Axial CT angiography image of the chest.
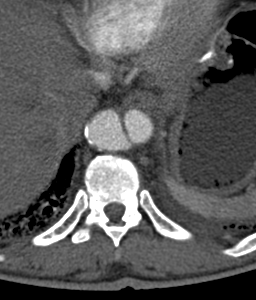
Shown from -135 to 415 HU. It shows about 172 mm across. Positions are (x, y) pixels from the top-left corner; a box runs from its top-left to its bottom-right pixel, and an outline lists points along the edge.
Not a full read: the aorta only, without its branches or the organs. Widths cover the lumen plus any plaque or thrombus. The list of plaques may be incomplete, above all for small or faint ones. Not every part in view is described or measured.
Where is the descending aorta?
Outline (122, 106) (132, 106) (140, 110) (151, 124) (150, 134) (143, 141) (127, 148) (99, 149) (95, 145) (90, 144) (84, 135) (86, 122) (104, 111) (113, 111).
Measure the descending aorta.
About 28 mm wide, cut at a slant.
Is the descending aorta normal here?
Dissected, with a true and a false lumen.
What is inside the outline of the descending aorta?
True lumen: outline (130, 110) (141, 112) (151, 124) (150, 134) (143, 141) (133, 142) (129, 137) (124, 120) (126, 113), on the left side, near 250 HU. False lumen: outline (104, 111) (112, 111) (117, 115) (121, 131) (126, 140) (130, 143) (127, 148) (99, 149) (99, 147) (95, 143) (93, 144) (88, 137) (89, 125) (98, 114), along the right wall, near 240 HU. Non-calcified wall material: outline (122, 106) (132, 106) (136, 108) (126, 112) (123, 120) (130, 139) (129, 142) (122, 131) (118, 115) (114, 111), on the left anterior side. Calcified plaque: (86, 132), along the right wall.